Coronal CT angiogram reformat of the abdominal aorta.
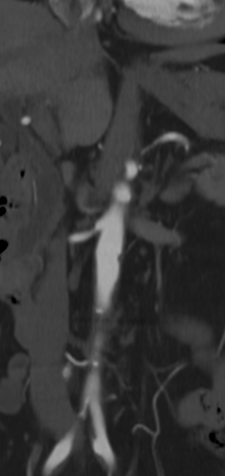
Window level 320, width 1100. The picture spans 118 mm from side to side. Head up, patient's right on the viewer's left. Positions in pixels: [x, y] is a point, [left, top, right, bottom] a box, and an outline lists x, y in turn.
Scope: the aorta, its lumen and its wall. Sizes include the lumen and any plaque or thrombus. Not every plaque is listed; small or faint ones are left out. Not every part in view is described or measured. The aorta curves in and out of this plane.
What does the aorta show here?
Abdominal aorta [95, 206, 122, 307]: no aneurysm, dissection or stenosis, up to about 13 mm wide on this picture.